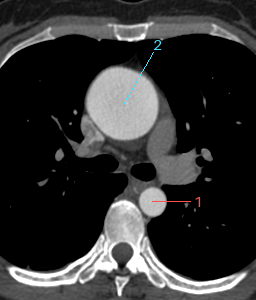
Axial CT angiography image of the chest.
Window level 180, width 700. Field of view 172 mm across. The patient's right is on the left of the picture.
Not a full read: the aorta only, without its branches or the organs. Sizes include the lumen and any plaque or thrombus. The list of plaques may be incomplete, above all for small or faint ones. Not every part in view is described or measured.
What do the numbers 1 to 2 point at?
1. Lumen of the descending aorta.
2. Lumen of the ascending aorta.
Aneurysm of the ascending aorta.